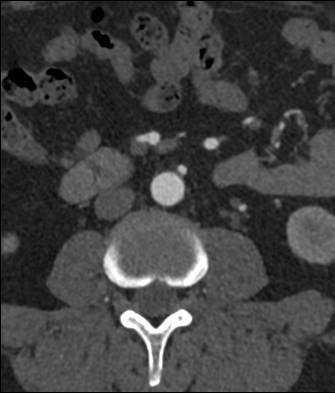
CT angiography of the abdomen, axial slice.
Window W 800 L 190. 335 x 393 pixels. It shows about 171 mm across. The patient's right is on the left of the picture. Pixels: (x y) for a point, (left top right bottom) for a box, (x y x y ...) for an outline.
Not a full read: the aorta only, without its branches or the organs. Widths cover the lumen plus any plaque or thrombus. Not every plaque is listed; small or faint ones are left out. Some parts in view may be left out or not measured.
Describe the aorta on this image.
Abdominal aorta: (152 173 182 205)
- finding: not aneurysmal, dissected or narrowed
- size: about 16 mm across
- lumen: near 350 HU